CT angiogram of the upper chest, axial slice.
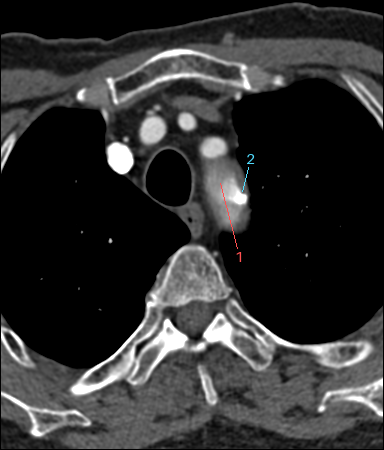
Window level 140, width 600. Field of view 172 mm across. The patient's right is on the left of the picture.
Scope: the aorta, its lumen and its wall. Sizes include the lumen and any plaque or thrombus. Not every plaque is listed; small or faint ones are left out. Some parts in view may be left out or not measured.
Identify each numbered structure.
1. Patent lumen of the aortic arch.
2. Wall calcification in the aortic arch.
No aneurysm, dissection or stenosis here. Atherosclerosis, with aortic wall calcification.